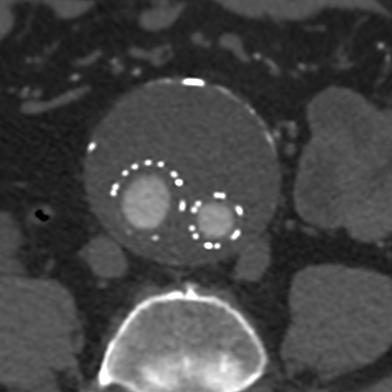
Axial CT angiogram image of the abdomen.
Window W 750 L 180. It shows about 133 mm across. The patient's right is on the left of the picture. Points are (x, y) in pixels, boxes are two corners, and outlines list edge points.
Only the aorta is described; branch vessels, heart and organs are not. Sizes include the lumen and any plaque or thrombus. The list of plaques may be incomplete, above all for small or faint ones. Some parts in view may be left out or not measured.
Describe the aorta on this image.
Abdominal aorta (93, 80)-(279, 264): aneurysmal dilatation, about 64 mm across. Contrast-filled lumen: outline (156, 178) (166, 182) (173, 191) (174, 209) (161, 226) (142, 228) (128, 212) (130, 193) (143, 182), on the right posterior side; outline (219, 202) (229, 206) (235, 216) (235, 222) (228, 226) (232, 232) (220, 237) (210, 234) (201, 222) (201, 208), on the left posterior side. Non-calcified plaque or thrombus: (206, 135), around most of the circumference. Bright stent struts ring the lumen.